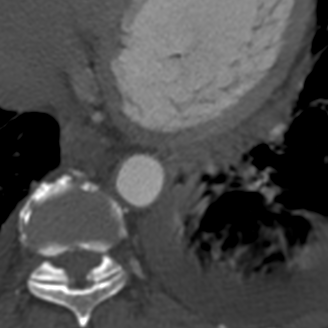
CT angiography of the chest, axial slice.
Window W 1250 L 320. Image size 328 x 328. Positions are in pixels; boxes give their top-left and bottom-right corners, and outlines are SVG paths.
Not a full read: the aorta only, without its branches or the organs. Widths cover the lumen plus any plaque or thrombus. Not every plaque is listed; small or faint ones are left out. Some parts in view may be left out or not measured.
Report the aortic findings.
[{"segment": "descending thoracic aorta", "location": "outline M133 154H154L164 166L162 192L148 206H135L127 202L114 187L121 162Z", "finding": "single lumen, without aneurysm or stenosis"}]